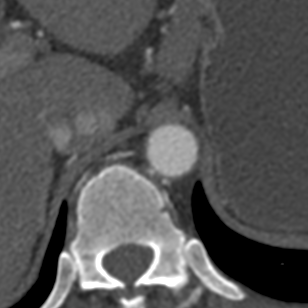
Axial CT angiography image of the aorta.
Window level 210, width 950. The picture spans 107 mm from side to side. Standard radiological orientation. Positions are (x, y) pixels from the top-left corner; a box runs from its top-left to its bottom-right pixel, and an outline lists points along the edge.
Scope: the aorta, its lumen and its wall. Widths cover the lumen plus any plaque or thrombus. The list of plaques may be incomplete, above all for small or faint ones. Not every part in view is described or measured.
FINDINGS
Aorta (149, 126)-(196, 175): normal, measuring 18 by 17 mm. Patent lumen: about 360 HU.
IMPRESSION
Normal aorta here.